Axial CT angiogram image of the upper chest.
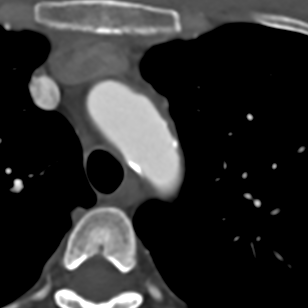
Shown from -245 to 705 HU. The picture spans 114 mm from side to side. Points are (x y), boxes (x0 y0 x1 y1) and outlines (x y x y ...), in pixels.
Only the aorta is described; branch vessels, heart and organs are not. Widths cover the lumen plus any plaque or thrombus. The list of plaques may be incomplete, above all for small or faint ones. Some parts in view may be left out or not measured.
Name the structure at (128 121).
Contrast-filled lumen of the aortic arch.
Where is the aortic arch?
Outline (103 82 121 84 131 93 144 97 165 123 166 130 179 139 183 157 177 163 176 177 168 187 161 187 153 181 142 181 120 157 118 146 91 114 89 96).
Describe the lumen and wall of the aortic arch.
Contrast-filled lumen: near 490 HU. Calcified plaque: (135 167).
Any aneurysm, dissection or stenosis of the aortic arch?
Single lumen, without aneurysm or stenosis.
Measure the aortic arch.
Seen along its length, about 20 mm in width.